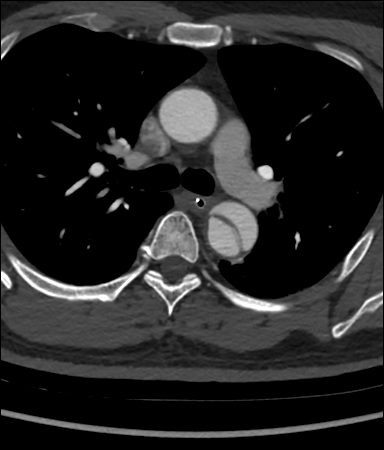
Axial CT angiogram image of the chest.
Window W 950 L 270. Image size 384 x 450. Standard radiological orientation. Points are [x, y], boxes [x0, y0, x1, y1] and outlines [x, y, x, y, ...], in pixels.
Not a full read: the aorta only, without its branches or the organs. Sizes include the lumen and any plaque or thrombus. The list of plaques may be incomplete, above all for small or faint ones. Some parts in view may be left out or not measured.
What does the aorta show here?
Ascending aorta outline [181, 89, 200, 90, 206, 93, 215, 105, 215, 126, 206, 137, 199, 141, 178, 141, 167, 134, 161, 124, 159, 110, 162, 102, 172, 92]: no aneurysm, dissection or stenosis.
Descending thoracic aorta outline [220, 203, 236, 203, 244, 206, 252, 214, 257, 225, 252, 245, 248, 249, 242, 249, 235, 255, 222, 254, 214, 249, 209, 242, 209, 219, 212, 214, 212, 208]: dissection, with two lumens. True lumen: outline [212, 216, 228, 225, 236, 233, 240, 241, 240, 247, 235, 255, 222, 254, 210, 245, 209, 219], on the right posterior side. False lumen: [242, 219], along the left anterior wall, about 400 HU.
The ascending aorta is spared here and on the rest of the scan: Stanford type B.